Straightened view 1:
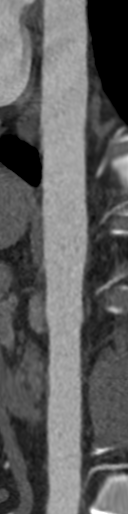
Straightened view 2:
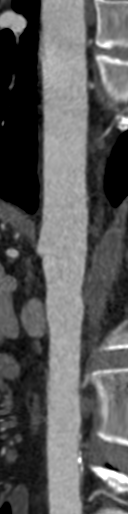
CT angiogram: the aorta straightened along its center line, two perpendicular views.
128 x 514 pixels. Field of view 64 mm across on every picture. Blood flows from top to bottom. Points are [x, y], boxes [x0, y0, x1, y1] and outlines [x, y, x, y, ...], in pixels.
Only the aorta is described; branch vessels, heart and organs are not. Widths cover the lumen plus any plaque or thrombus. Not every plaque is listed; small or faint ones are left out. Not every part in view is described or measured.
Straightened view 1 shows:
[{"segment": "aorta from the descending thoracic part to the abdominal part", "location": "[41, 0, 87, 513]", "finding": "not aneurysmal, dissected or narrowed", "size": "up to about 22 mm wide on this picture"}]
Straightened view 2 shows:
[{"segment": "aorta from the descending thoracic part to the abdominal part", "location": "[38, 0, 87, 513]", "finding": "single lumen, without aneurysm or stenosis", "size": "up to about 23 mm wide on this picture", "calcified plaque": "[79, 460]"}]
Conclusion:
No aneurysm, dissection or stenosis here. Atherosclerosis, with calcified plaque.